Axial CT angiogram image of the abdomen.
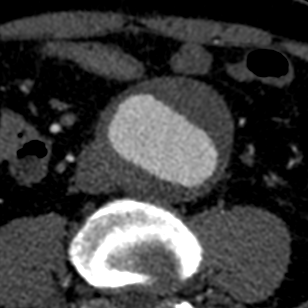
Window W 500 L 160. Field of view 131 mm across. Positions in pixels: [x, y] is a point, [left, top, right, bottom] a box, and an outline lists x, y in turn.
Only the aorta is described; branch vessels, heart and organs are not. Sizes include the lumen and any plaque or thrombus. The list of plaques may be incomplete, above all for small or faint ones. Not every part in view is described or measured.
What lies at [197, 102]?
Non-calcified plaque or thrombus in the abdominal aorta.
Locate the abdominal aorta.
[100, 79, 243, 195].
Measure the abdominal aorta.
58 x 50 mm.
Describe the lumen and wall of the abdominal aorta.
Contrast-filled lumen: outline [137, 95, 151, 95, 195, 128, 202, 130, 210, 139, 216, 152, 216, 162, 211, 174, 202, 182, 184, 185, 169, 181, 132, 160, 127, 160, 113, 147, 108, 136, 108, 127, 118, 112, 119, 105]. Non-calcified plaque or thrombus: [197, 102], around most of the circumference, about 40 HU.
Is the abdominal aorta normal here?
Aneurysm.